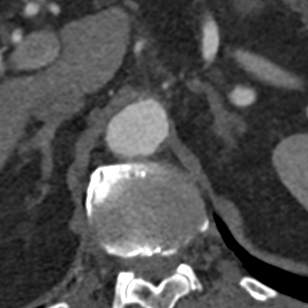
Transverse CT angiogram image through the aorta.
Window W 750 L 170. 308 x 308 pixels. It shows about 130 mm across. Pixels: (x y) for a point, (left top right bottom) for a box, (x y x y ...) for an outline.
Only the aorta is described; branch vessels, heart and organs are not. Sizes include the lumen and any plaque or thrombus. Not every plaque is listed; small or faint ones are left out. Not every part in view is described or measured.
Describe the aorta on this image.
Aorta (107 107 167 154): no aneurysm, dissection or stenosis, about 20 mm wide, cut at a slant. Contrast-filled lumen: about 290 HU.